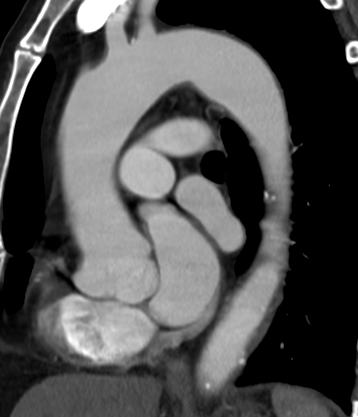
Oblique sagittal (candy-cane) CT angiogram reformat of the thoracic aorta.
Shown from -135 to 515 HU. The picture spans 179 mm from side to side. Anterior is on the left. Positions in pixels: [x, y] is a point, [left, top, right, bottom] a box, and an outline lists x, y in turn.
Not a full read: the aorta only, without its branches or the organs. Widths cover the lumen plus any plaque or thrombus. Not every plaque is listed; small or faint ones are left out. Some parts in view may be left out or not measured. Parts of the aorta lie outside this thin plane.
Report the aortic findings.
Aorta from the ascending part to the descending thoracic part [58, 21, 292, 398]: borderline calibre in the ascending part; not dissected or narrowed, up to about 36 mm wide on this picture. Non-calcified wall material: outline [258, 251, 265, 252, 267, 259, 258, 265, 244, 285, 241, 285, 243, 274, 253, 263, 252, 259, 258, 255]; outline [284, 251, 287, 252, 285, 255, 288, 263, 285, 267, 288, 270, 284, 274, 283, 298, 276, 304, 277, 308, 271, 317, 271, 322, 257, 347, 249, 353, 245, 347, 266, 314, 275, 293, 279, 283, 279, 270, 284, 265]; outline [265, 201, 275, 201, 278, 210, 290, 209, 291, 214, 265, 215].